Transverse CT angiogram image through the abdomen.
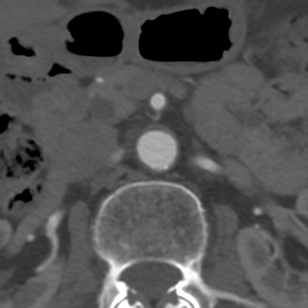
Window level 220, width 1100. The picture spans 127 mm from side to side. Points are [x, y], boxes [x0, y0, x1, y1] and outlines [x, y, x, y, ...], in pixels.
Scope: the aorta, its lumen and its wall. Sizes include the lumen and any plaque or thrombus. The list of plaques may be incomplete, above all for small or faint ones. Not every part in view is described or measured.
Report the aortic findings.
Abdominal aorta [138, 132, 175, 171]: no aneurysm, dissection or stenosis, measuring 18 by 15 mm.